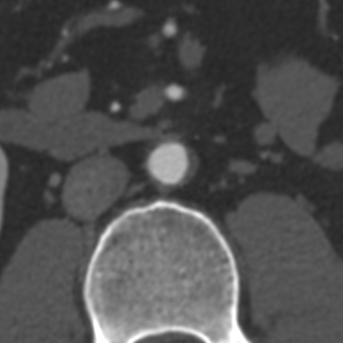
Axial CT angiography image of the abdomen.
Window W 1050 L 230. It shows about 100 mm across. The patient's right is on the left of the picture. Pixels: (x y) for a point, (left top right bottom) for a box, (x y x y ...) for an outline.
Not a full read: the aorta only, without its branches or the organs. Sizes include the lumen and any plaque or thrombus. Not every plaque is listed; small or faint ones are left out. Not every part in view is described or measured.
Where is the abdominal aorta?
(149 144 187 184).
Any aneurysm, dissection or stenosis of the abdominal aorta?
Single lumen, without aneurysm or stenosis.
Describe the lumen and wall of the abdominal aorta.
Lumen: near 440 HU.
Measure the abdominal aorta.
Diameter about 12 mm.